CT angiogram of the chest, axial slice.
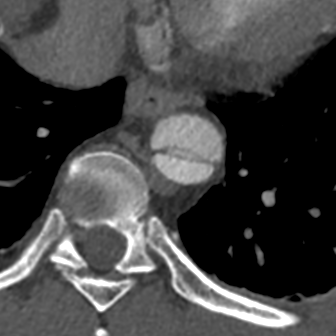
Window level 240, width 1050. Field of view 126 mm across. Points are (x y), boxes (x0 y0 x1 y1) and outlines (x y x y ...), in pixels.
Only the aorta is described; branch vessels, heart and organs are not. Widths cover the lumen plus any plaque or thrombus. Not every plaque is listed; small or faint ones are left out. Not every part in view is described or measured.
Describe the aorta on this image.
Descending aorta outline (180 114 205 119 220 135 220 159 211 174 202 181 177 183 168 179 153 162 152 135 157 123): dissection, with two lumens, diameter about 26 mm. True lumen: (179 167), on the posterior side. False lumen: outline (180 114 205 119 220 135 220 159 211 163 212 171 190 154 168 151 166 147 152 149 152 135 157 123), on the anterior side, near 380 HU.